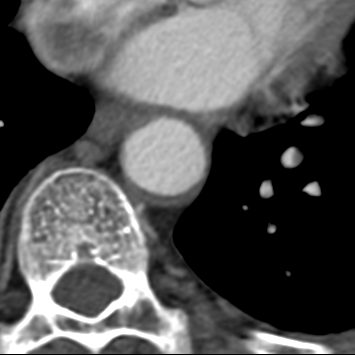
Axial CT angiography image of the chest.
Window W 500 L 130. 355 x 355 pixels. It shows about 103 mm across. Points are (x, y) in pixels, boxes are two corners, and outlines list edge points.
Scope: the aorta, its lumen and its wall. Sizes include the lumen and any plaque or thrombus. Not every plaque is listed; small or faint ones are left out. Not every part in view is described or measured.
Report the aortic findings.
Descending aorta (128, 120)-(210, 200): no aneurysm, dissection or stenosis, measuring 26 by 22 mm. Non-calcified plaque or thrombus: outline (204, 169) (210, 172) (210, 185) (204, 191) (186, 200) (155, 199) (155, 194) (177, 194) (186, 189), on the left posterior side.